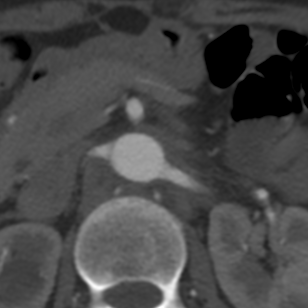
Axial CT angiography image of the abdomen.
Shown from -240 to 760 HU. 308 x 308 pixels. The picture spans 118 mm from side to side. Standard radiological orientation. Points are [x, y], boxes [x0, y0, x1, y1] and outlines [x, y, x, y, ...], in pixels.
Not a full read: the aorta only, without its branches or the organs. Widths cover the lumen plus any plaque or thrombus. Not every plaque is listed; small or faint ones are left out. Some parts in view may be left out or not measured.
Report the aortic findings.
Abdominal aorta: [106, 134, 163, 180]
- finding: single lumen, without aneurysm or stenosis
- size: about 18 mm wide, cut at a slant